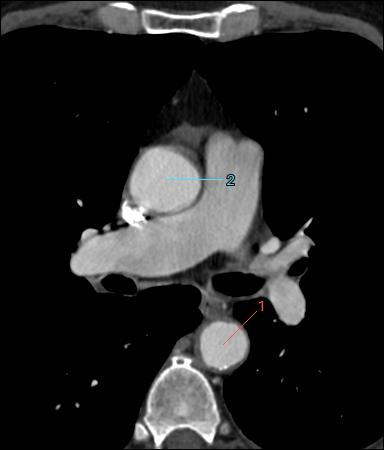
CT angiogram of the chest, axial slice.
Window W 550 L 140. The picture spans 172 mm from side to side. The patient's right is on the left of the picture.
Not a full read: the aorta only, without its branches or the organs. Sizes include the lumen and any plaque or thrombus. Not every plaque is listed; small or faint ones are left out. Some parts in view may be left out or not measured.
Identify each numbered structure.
1. Lumen of the descending thoracic aorta.
2. Lumen of the ascending aorta.
No aneurysm, dissection or stenosis here. Atherosclerosis, with non-calcified plaque or thrombus.